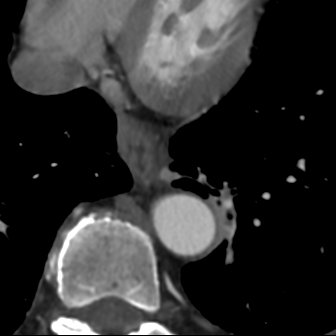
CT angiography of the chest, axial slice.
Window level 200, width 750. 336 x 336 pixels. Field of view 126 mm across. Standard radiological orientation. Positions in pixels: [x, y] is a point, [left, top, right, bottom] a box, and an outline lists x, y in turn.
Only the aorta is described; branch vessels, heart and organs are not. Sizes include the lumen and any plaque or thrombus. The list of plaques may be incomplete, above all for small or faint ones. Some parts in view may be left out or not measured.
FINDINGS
Descending aorta [154, 195, 214, 253]: unremarkable, short axis about 21 mm (oblique cut). Lumen: near 340 HU.
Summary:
Normal aorta here.